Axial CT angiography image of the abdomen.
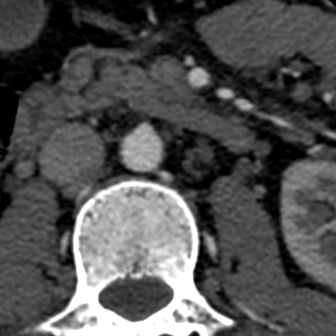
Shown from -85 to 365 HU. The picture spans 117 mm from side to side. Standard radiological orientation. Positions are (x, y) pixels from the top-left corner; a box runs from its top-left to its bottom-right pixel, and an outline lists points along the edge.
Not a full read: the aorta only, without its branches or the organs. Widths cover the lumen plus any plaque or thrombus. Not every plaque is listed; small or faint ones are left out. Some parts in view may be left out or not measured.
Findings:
Abdominal aorta (124, 128)-(159, 169): unremarkable, 15 x 13 mm.
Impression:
Normal aorta here.